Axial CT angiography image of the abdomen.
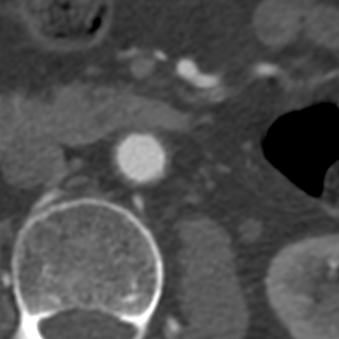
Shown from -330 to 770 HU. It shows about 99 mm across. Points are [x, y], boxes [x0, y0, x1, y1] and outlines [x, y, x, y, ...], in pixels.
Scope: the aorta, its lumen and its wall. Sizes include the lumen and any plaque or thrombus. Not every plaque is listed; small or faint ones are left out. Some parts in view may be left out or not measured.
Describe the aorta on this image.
[{"segment": "abdominal aorta", "location": "[116, 133, 165, 181]", "finding": "not aneurysmal, dissected or narrowed", "size": "measuring 15 by 14 mm"}]